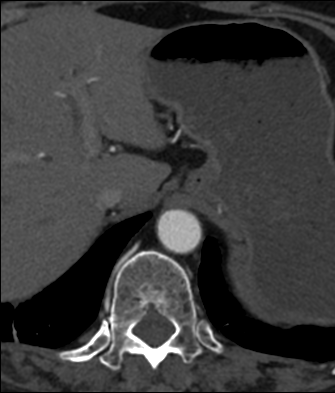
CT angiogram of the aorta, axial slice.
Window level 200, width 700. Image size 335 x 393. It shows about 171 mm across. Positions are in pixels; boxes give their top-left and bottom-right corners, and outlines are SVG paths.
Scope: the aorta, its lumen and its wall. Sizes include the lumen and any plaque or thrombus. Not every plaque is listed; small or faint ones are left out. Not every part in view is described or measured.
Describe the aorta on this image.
Aorta x1=160 y1=211 x2=198 y2=251: single lumen, without aneurysm or stenosis, measuring 22 by 20 mm.